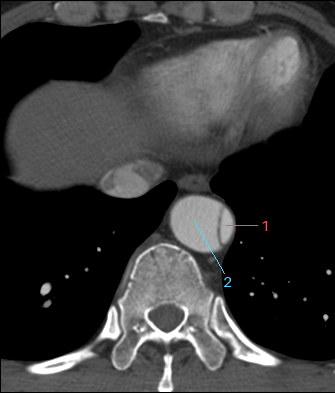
Axial CT angiography image of the chest.
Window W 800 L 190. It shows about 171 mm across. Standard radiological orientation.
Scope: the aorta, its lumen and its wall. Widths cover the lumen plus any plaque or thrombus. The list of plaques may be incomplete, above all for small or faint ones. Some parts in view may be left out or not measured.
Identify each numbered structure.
1. True lumen of the descending aorta.
2. False lumen of the descending aorta.
Dissection of the descending aorta.